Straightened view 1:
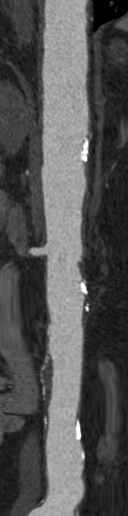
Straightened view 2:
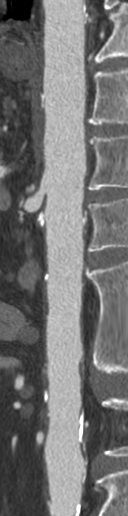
Straightened (curved planar) CT angiography reformats of the aorta in two planes at right angles.
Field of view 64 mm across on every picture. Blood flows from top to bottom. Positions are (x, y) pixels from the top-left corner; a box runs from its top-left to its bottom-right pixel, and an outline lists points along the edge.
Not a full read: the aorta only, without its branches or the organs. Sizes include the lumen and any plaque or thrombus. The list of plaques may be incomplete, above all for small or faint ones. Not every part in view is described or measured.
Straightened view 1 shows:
Aorta from the descending thoracic part to the abdominal part outline (42, 0) (86, 0) (91, 142) (79, 233) (89, 308) (80, 320) (76, 420) (85, 457) (76, 515) (38, 508) (49, 491) (42, 381) (50, 341) (48, 266) (46, 255) (36, 253) (47, 242): not aneurysmal, dissected or narrowed, greatest width here about 23 mm. Non-calcified plaque or thrombus: (48, 373). Calcified plaque: (78, 434); (82, 455); (83, 288); (84, 157); (87, 308).
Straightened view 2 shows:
Aorta from the descending thoracic part to the abdominal part outline (43, 0) (86, 0) (88, 11) (82, 57) (88, 166) (81, 202) (87, 221) (79, 320) (87, 467) (78, 515) (52, 515) (48, 504) (48, 247) (37, 219) (46, 201) (30, 203) (44, 195): not aneurysmal, dissected or narrowed, greatest width here about 21 mm. Calcified plaque: (42, 222); (81, 430); (84, 8).
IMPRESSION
No aneurysm, dissection or stenosis here. Atherosclerosis, with calcified plaque and non-calcified plaque or thrombus.